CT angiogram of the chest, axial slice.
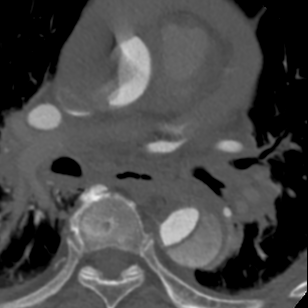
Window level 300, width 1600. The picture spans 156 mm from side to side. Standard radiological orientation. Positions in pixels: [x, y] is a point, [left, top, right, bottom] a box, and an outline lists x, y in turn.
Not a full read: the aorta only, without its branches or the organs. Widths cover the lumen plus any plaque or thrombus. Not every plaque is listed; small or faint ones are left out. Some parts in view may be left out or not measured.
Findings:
Ascending aorta [65, 21, 155, 112]: dissection, about 46 mm across. True lumen: outline [120, 33, 123, 35, 131, 33, 142, 40, 150, 54, 151, 73, 148, 83, 139, 97, 127, 105, 112, 107, 107, 97, 119, 86, 120, 51, 117, 47], on the left side. False lumen: [92, 62], along the right wall, near 10 HU.
Descending aorta [160, 204, 226, 265]: dissected, with a true and a false lumen, 34 x 31 mm. True lumen: [177, 225], along the right anterior wall, near 680 HU. False lumen: [210, 233], on the left side, near 210 HU.
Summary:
Dissection of the ascending aorta and descending aorta. The ascending aorta is involved: Stanford type A.